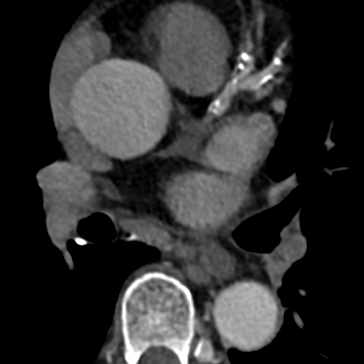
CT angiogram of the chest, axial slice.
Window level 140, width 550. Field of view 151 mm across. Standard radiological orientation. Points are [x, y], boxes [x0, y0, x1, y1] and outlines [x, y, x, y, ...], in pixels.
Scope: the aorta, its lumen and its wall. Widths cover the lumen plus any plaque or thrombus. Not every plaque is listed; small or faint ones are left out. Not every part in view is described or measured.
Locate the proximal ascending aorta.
[72, 60, 166, 156].
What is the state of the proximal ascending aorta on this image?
Mildly dilated; no dissection or stenosis.
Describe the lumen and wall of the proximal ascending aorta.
Lumen: about 150 HU.
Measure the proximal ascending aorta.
Measuring 41 by 39 mm.
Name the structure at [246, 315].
Lumen of the descending thoracic aorta.
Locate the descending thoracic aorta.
[216, 283, 276, 346].
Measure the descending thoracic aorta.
About 26 mm across.
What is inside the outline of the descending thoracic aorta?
Lumen: about 220 HU.
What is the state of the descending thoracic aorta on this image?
Not aneurysmal, dissected or narrowed.